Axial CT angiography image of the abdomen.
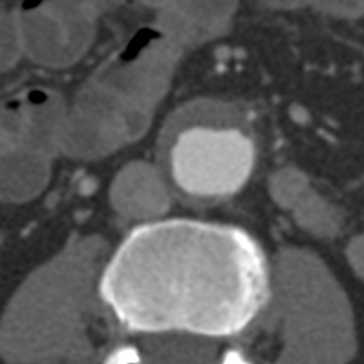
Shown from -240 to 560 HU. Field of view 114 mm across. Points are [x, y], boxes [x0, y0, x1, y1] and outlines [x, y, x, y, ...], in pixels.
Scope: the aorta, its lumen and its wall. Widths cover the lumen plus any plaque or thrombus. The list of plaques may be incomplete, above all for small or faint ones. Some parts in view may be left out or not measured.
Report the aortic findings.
Abdominal aorta: [155, 101, 252, 203]
- finding: aneurysmal
- size: 32 x 31 mm
- patent lumen: outline [196, 127, 213, 131, 237, 129, 252, 142, 250, 171, 233, 192, 198, 194, 185, 190, 176, 181, 172, 149, 181, 133]
- non-calcified plaque or thrombus: [208, 115], on the anterior side